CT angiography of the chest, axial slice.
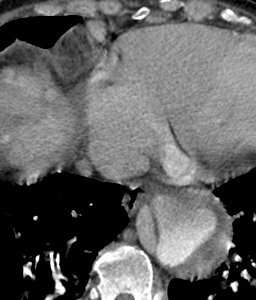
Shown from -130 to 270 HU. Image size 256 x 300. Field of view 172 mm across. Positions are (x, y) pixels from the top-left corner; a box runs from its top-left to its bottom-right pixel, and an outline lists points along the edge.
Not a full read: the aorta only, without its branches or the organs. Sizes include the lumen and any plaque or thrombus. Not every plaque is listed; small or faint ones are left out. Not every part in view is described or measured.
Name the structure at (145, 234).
True lumen of the descending thoracic aorta.
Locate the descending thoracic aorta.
Outline (177, 195) (195, 196) (212, 202) (221, 211) (225, 223) (224, 232) (216, 251) (200, 267) (188, 271) (164, 265) (157, 256) (141, 242) (138, 232) (138, 216) (140, 210) (145, 205) (150, 204) (158, 196) (171, 197).
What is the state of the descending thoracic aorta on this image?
Dissected and aneurysmal.
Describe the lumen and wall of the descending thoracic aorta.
True lumen: outline (145, 205) (151, 218) (151, 221) (147, 223) (148, 227) (152, 229) (151, 232) (154, 236) (152, 252) (141, 242) (138, 232) (140, 226) (137, 225) (137, 221) (139, 217) (142, 217) (139, 214) (140, 210), along the right wall. False lumen: (179, 242), near 180 HU. Non-calcified wall material: (155, 221), on the right side, near 20 HU.
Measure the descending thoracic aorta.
About 51 mm wide, cut at a slant.